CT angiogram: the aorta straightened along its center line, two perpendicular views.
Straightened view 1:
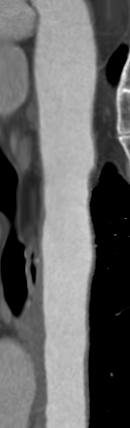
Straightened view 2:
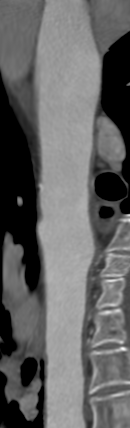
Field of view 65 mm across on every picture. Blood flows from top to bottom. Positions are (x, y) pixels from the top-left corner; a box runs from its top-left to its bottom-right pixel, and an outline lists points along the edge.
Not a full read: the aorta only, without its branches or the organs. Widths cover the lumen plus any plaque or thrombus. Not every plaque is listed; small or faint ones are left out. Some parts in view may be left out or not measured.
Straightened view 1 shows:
[{"segment": "aorta from the ascending part to the descending thoracic part", "location": "(31, 0)-(96, 427)", "finding": "no aneurysm, dissection or stenosis", "size": "greatest width here about 30 mm"}]
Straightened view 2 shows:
[{"segment": "aorta from the ascending part to the descending thoracic part", "location": "(35, 0)-(100, 427)", "finding": "no aneurysm, dissection or stenosis", "size": "up to about 32 mm wide on this picture"}]
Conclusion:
No aneurysm, dissection or stenosis here.